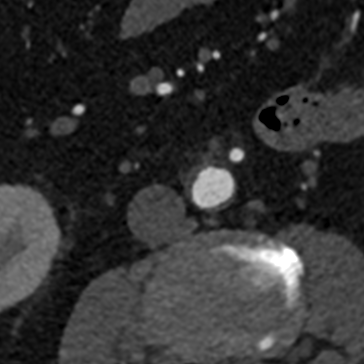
Axial CT angiography image of the abdomen.
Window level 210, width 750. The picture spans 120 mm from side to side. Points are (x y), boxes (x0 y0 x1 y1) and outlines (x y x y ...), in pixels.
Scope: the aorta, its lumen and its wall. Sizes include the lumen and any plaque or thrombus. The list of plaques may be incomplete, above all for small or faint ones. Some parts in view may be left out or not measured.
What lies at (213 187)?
Lumen of the abdominal aorta.
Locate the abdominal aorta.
(191 167 233 207).
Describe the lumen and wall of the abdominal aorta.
Lumen: about 360 HU.
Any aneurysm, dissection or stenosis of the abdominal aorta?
Not aneurysmal, dissected or narrowed.
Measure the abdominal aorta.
Diameter about 14 mm.